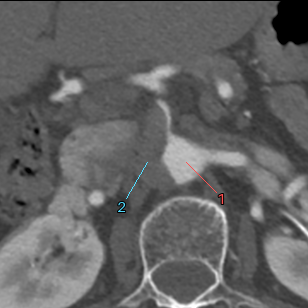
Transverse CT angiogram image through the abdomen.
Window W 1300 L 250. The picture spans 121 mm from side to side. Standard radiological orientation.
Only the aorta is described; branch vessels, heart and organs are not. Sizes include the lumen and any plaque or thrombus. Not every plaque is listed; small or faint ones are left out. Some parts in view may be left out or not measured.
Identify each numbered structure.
1. True lumen of the abdominal aorta.
2. False lumen of the abdominal aorta.
Dissection of the abdominal aorta.